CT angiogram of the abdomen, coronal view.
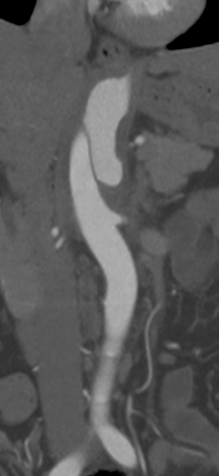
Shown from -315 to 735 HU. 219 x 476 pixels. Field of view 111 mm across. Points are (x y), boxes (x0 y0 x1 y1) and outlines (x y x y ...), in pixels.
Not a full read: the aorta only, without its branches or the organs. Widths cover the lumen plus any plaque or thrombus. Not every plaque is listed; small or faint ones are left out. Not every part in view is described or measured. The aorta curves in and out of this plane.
Findings:
Aorta from the diaphragm to the abdominal part (69 78 129 193): dissection, up to about 23 mm wide on this picture. True lumen: (81 174), about 380 HU. False lumen: outline (108 78 124 78 129 84 126 111 114 131 113 151 121 167 121 176 117 183 105 183 97 177 90 150 89 133 84 122 93 89), about 340 HU.
Abdominal aorta outline (71 184 72 187 85 189 86 192 99 194 112 212 116 230 129 251 136 274 136 293 132 310 114 356 106 356 105 353 106 343 110 340 106 329 107 319 104 304 108 281 80 227): no aneurysm, dissection or stenosis, greatest width here about 18 mm.
Abdominal aorta outline (102 375 108 375 110 382 104 404 106 411 104 418 107 424 125 439 101 439 95 429 94 391): single lumen, without aneurysm or stenosis, cut off-center by this plane.
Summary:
Dissection of the aorta.